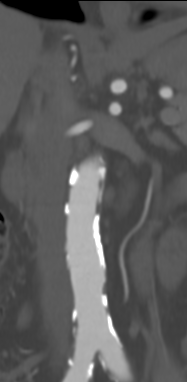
CT angiography of the abdomen, coronal view.
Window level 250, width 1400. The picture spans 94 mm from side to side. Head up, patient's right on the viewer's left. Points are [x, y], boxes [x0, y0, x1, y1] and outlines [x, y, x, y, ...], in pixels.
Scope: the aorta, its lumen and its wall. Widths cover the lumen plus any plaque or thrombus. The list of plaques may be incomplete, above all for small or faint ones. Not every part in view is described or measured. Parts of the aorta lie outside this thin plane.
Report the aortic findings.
Abdominal aorta [63, 158, 117, 343]: no aneurysm, dissection or stenosis, up to about 19 mm wide on this picture. Lumen: [86, 281], near 520 HU. Non-calcified wall material: [99, 207], about 40 HU. Wall calcification: [67, 210]; [73, 176]; [97, 237]; [102, 171]; [104, 301]; [111, 329].